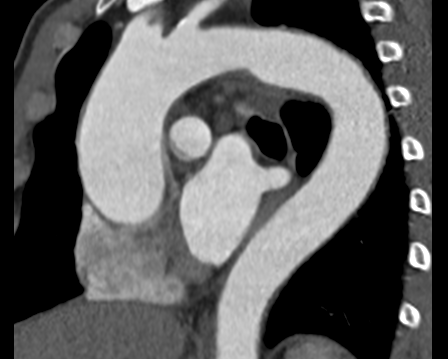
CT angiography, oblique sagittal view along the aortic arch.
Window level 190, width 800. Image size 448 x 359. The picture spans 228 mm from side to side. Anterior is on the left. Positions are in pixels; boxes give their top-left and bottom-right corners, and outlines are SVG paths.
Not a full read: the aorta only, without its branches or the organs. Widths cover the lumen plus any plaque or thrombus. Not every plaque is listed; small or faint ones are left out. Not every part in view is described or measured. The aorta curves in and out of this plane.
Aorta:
Aorta from the ascending part to the diaphragm x1=77 y1=25 x2=384 y2=358: wider than usual in the ascending part and in the arch, greatest width here about 41 mm. Non-calcified plaque or thrombus: outline M277 26H289L292 29H300L302 32L289 33L287 30H278Z.
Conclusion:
Mild dilatation of the ascending aorta and aortic arch. Atherosclerosis, with non-calcified plaque or thrombus.